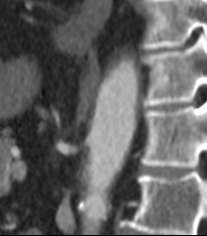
CT angiography of the abdomen, sagittal view.
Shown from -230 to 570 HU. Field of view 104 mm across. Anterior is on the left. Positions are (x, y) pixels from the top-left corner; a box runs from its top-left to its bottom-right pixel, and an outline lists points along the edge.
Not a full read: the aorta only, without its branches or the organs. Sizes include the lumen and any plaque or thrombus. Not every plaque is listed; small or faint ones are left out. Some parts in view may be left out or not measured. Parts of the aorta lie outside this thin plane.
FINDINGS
Aorta from the diaphragm to the abdominal part outline (121, 62) (132, 62) (136, 77) (134, 129) (121, 163) (104, 190) (103, 200) (106, 207) (104, 218) (88, 221) (86, 212) (78, 210) (78, 207) (81, 201) (86, 200) (90, 192) (89, 136) (96, 112) (97, 97) (101, 85): not aneurysmal, dissected or narrowed, greatest width here about 20 mm. Calcified plaque: (81, 205).
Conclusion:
No aneurysm, dissection or stenosis here. Atherosclerosis, with aortic wall calcification.